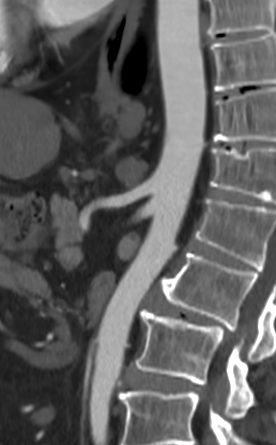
CT angiography of the abdomen, sagittal view.
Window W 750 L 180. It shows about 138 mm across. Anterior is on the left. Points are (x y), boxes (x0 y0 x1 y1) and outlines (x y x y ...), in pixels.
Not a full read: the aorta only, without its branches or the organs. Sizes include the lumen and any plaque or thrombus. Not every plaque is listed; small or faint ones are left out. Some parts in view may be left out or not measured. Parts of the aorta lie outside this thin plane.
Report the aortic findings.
Aorta from the descending thoracic part to the abdominal part outline (159 0 197 0 203 82 202 145 172 240 174 247 151 277 132 312 107 410 92 411 102 323 122 280 152 231 155 220 153 190 168 141 167 102 159 48): not aneurysmal, dissected or narrowed, greatest width here about 20 mm.